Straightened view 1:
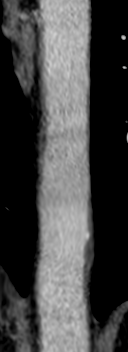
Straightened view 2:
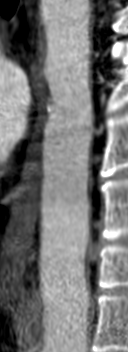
Straightened (curved planar) CT angiography reformats of the aorta in two planes at right angles.
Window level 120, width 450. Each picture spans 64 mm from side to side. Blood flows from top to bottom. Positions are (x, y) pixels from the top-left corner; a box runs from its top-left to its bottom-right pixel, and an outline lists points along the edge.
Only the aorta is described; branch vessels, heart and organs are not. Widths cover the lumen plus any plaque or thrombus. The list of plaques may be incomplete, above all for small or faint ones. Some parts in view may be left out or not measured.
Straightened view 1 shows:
Aorta from the descending thoracic part to the diaphragm (34, 0)-(95, 351): single lumen, without aneurysm or stenosis, greatest width here about 28 mm. Non-calcified wall material: (40, 28); outline (40, 84) (43, 86) (46, 110) (44, 114) (47, 124) (45, 150) (43, 159) (39, 161) (41, 155) (38, 144) (42, 141) (38, 137) (40, 130) (37, 127) (37, 119) (42, 111) (39, 109) (40, 98) (36, 92); outline (87, 242) (91, 243) (90, 262) (95, 265) (91, 281) (94, 306) (89, 308) (91, 310) (90, 323) (86, 318) (87, 309) (83, 288).
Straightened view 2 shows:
Aorta from the descending thoracic part to the diaphragm (34, 0)-(96, 351): not aneurysmal, dissected or narrowed, up to about 28 mm wide on this picture. Non-calcified wall material: (42, 55); (89, 270).
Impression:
No aneurysm, dissection or stenosis here. Atherosclerosis, with non-calcified plaque or thrombus.